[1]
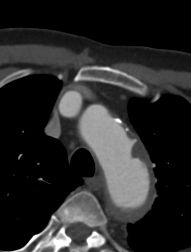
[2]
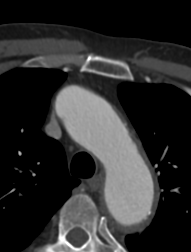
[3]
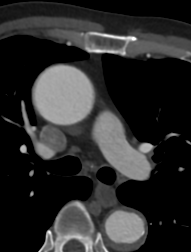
Axial CT angiography series of the aorta from top to bottom.
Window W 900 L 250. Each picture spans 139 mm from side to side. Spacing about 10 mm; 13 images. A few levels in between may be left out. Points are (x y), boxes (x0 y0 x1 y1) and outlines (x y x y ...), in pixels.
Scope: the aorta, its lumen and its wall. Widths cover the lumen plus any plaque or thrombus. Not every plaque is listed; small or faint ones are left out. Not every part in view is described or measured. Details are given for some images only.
Image 2. Aortic arch outline (69 86 86 89 110 105 126 124 131 135 139 142 155 173 157 194 153 212 148 223 136 232 122 233 102 212 100 196 106 181 106 169 90 150 72 138 57 115 55 109 57 96): dilated, cut lengthwise, about 40 mm wide. Non-calcified plaque or thrombus: (130 229); (143 155).
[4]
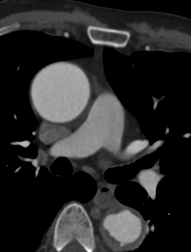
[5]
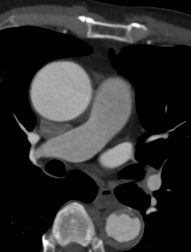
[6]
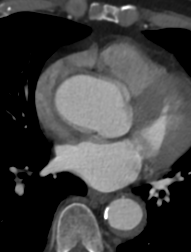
Image 4. Ascending aorta (32 63 89 122): mild dilatation, measuring 44 by 42 mm. Descending aorta (102 207 143 248): wider than usual, partly outside the picture. Contrast-filled lumen: (124 227). Non-calcified plaque or thrombus: (110 240), on the right posterior side; (135 212), along the left anterior wall.
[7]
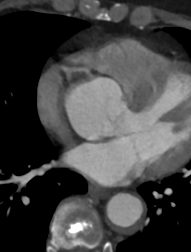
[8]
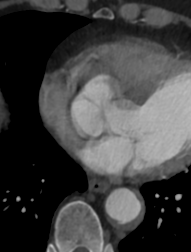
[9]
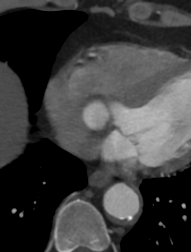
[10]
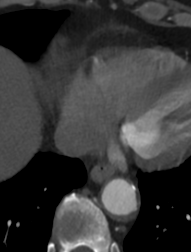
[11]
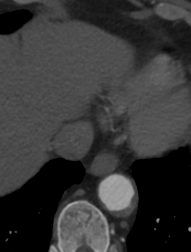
Image 8. Descending aorta (106 187 143 229): single lumen, without aneurysm or stenosis, about 30 mm across. Contrast-filled lumen: (122 205). Non-calcified plaque or thrombus: (112 220), on the right posterior side; (131 224), on the left posterior side.
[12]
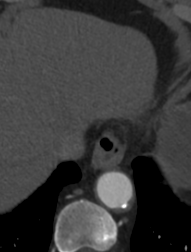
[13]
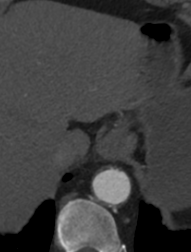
Image 13. Aorta (93 165 130 206): wider than usual, 30 x 27 mm. Non-calcified plaque or thrombus: (103 202), on the right posterior side; (108 167), on the anterior side.
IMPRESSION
Dilatation of the aortic arch, seen on image 2. Mild dilatation of the ascending aorta and descending aorta, seen from images 3 to 13. No dissection or stenosis on these images. Atherosclerosis, with calcified and non-calcified wall material.